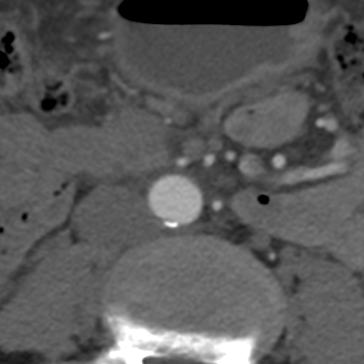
CT angiogram of the abdomen, axial slice.
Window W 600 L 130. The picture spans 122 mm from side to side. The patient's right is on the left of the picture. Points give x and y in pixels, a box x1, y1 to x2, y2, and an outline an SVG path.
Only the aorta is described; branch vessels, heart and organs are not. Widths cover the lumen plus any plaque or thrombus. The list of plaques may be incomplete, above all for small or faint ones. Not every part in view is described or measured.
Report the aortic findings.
[{"segment": "abdominal aorta", "location": "x1=148 y1=175 x2=201 y2=228", "finding": "single lumen, without aneurysm or stenosis", "size": "measuring 18 by 17 mm", "lumen": "near 220 HU", "calcified plaque": "(x=173, y=224), on the posterior side"}]